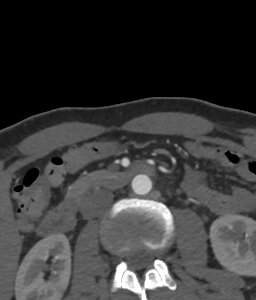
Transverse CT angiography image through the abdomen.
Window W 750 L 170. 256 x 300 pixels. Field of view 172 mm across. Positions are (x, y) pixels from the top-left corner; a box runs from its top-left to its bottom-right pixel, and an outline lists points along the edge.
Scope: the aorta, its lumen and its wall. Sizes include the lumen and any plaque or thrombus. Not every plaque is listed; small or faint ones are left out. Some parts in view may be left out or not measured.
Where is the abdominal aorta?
(132, 175)-(151, 194).
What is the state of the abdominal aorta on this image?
Single lumen, without aneurysm or stenosis.
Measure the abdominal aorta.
About 14 mm across.
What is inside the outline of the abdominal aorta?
Lumen: about 350 HU.